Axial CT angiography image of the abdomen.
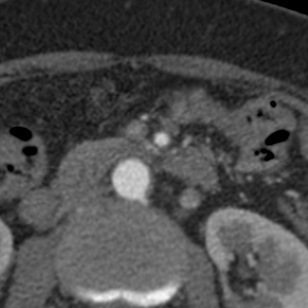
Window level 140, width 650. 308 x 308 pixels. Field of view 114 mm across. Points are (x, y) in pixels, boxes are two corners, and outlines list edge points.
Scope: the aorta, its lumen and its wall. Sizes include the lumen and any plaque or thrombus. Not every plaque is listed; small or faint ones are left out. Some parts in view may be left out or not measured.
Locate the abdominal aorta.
Outline (126, 161) (139, 161) (148, 172) (146, 189) (139, 198) (122, 196) (113, 185) (115, 170).
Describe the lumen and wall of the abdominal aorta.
Patent lumen: near 310 HU.
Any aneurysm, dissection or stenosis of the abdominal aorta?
Single lumen, without aneurysm or stenosis.
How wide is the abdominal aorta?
Measuring 14 by 13 mm.